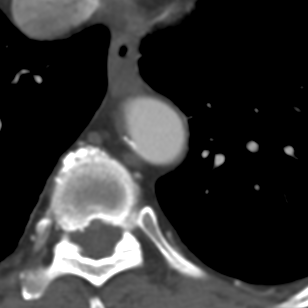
Axial CT angiography image of the chest.
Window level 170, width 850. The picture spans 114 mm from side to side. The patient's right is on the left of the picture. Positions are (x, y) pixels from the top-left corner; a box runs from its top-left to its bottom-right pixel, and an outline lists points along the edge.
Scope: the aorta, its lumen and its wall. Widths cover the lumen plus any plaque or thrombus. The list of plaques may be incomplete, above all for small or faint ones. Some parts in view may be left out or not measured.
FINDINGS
Descending aorta (117, 99)-(183, 162): no aneurysm, dissection or stenosis, about 20 mm wide, cut at a slant. Non-calcified wall material: (122, 122), on the right side, about 60 HU. Wall calcification: (132, 143), on the right posterior side.
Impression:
No aneurysm, dissection or stenosis here. Atherosclerosis, with calcified plaque and non-calcified plaque or thrombus.